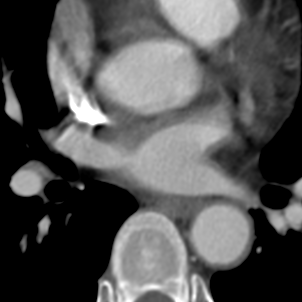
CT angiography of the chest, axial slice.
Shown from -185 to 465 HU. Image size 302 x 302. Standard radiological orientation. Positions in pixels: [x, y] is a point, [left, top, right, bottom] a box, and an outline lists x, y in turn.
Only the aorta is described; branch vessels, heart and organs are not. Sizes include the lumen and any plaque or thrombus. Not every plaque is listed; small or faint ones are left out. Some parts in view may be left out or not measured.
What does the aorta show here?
Proximal ascending aorta [99, 44, 195, 112]: no aneurysm, dissection or stenosis. Patent lumen: about 270 HU.
Descending thoracic aorta [189, 203, 248, 264]: no aneurysm, dissection or stenosis. Patent lumen: about 260 HU.